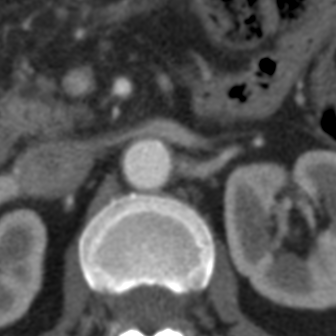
Transverse CT angiography image through the abdomen.
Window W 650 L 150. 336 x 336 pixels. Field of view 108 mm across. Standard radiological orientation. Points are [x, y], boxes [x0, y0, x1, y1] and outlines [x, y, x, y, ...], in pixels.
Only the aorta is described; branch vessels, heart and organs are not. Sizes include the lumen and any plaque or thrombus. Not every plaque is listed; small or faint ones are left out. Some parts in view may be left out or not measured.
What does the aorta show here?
Abdominal aorta [123, 137, 172, 188]: single lumen, without aneurysm or stenosis, diameter about 17 mm. Lumen: near 290 HU.